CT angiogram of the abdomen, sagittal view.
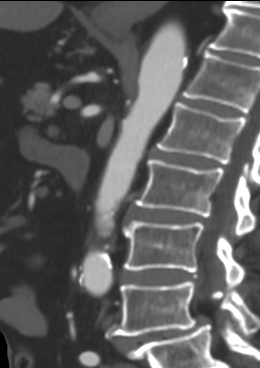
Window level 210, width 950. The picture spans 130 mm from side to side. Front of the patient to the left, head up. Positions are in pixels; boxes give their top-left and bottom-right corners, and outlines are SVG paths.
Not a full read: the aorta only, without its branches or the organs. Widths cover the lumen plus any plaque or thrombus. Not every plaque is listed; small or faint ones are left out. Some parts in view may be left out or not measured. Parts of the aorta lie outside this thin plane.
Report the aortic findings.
Aorta from the diaphragm to the abdominal part outline M167 25L177 27L184 51L190 53L185 77L149 133L127 191L118 201L106 243L115 277L103 293L94 294L79 284L78 272L97 231L93 220L103 170L122 133V120L137 99L143 58Z: no aneurysm, dissection or stenosis, greatest width here about 22 mm. Contrast-filled lumen: outline M167 25L177 27L183 38L185 57L181 61V79L172 100L148 135L126 193L108 214L112 216L109 233L103 234L97 219V200L108 160L122 133V124L138 97L143 58L155 36Z. Non-calcified plaque or thrombus: outline M96 226L100 228L101 234L107 237L108 242L103 244V251L88 252L91 237L97 231Z, near 30 HU. Calcified plaque: (x=106, y=257); (x=185, y=61).